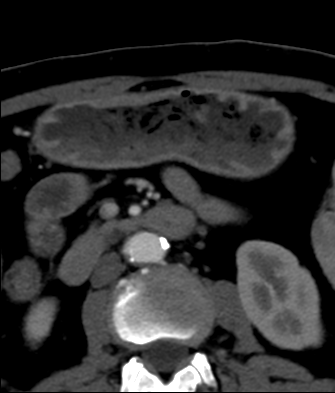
Transverse CT angiogram image through the abdomen.
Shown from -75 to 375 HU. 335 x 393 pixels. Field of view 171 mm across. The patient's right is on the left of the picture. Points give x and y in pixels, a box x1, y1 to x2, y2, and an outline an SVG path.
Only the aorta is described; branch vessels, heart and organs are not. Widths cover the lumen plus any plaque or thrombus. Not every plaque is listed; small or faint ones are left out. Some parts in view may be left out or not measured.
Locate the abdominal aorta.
x1=123 y1=233 x2=168 y2=261.
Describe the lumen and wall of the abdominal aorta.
Contrast-filled lumen: about 220 HU. Wall calcification: (x=132, y=259), along the right posterior wall; (x=164, y=243), along the left wall.
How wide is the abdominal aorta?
Short axis about 15 mm (oblique cut).
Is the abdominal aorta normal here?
Single lumen, without aneurysm or stenosis.